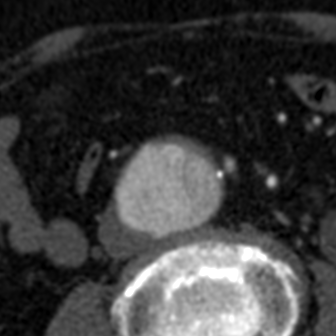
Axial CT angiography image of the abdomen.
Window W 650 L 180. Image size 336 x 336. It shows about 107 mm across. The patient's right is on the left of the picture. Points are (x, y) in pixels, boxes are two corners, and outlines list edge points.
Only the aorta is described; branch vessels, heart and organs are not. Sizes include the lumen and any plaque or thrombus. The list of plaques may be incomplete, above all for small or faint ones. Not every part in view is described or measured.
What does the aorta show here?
Abdominal aorta (116, 143)-(218, 235): aneurysm, 33 x 29 mm.